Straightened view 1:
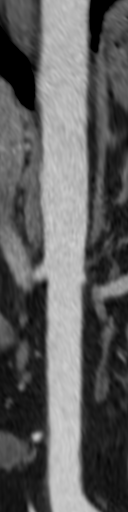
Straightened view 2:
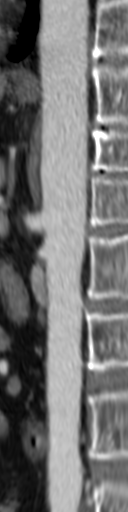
Straightened (curved planar) CT angiogram reformats of the aorta in two planes at right angles.
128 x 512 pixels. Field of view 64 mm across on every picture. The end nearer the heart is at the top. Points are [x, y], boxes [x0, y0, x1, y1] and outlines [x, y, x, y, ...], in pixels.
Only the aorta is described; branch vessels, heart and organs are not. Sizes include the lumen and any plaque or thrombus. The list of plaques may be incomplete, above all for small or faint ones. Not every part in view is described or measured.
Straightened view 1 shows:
Aorta from the descending thoracic part to the abdominal part [40, 0, 95, 511]: no aneurysm, dissection or stenosis, up to about 22 mm wide on this picture.
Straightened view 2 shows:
Aorta from the descending thoracic part to the abdominal part [41, 0, 86, 511]: no aneurysm, dissection or stenosis, greatest width here about 22 mm.
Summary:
No aneurysm, dissection or stenosis here.